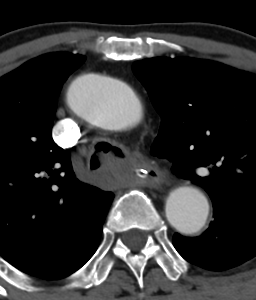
Axial CT angiography image of the chest.
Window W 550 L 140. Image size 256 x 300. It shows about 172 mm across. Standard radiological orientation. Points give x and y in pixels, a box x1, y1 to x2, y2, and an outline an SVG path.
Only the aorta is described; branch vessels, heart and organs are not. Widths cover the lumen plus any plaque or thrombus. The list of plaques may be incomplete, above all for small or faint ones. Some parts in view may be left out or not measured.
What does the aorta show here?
Ascending aorta: x1=67 y1=74 x2=140 y2=129
- finding: no aneurysm, dissection or stenosis
- size: short axis about 34 mm (oblique cut)
- lumen: about 260 HU
Descending thoracic aorta: x1=166 y1=187 x2=210 y2=233
- finding: mildly dilated
- size: about 31 mm across